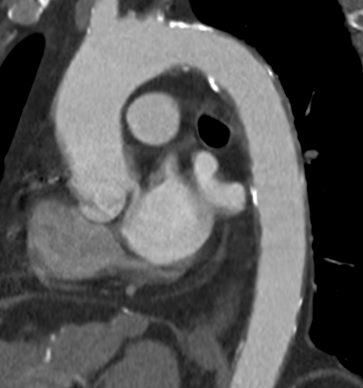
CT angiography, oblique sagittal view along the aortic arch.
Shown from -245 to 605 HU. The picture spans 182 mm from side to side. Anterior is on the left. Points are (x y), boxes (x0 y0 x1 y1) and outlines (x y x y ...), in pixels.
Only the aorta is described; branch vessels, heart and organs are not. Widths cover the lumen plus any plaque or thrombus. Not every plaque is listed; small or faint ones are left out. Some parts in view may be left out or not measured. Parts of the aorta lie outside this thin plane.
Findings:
Aorta from the ascending part to the descending thoracic part (56 15 312 387): borderline in width in the ascending part, below aneurysm size; no dissection or stenosis, up to about 36 mm wide on this picture. Non-calcified wall material: outline (251 205 259 213 257 216 260 218 262 228 260 238 262 250 257 269 254 301 251 300 251 275 249 274 251 271); outline (274 80 285 93 284 99 280 98 273 83); outline (306 186 311 192 312 271 309 273 312 275 312 293 301 296 305 263 304 194). Wall calcification: (160 18); (182 25); (201 27); (214 87); (254 195); (299 302).
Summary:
Borderline calibre of the ascending aorta. Atherosclerosis, with calcified plaque and non-calcified plaque or thrombus.